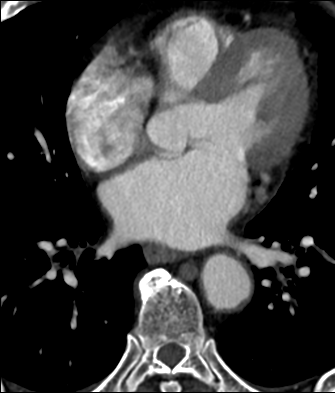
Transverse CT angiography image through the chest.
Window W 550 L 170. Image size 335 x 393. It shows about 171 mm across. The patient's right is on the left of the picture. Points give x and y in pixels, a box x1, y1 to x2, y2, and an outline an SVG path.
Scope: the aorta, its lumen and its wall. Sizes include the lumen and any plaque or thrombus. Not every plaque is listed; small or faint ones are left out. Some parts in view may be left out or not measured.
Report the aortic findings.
Descending aorta: x1=203 y1=255 x2=253 y2=309
- finding: no aneurysm, dissection or stenosis
- size: 30 x 25 mm
- non-calcified wall material: outline M249 293L252 294L251 301L244 308L235 309L234 307Z, on the left posterior side; outline M237 259H240L251 270L253 274L252 289L249 288L248 276L236 261Z, on the left anterior side